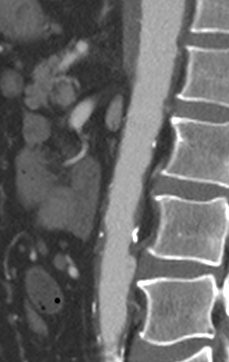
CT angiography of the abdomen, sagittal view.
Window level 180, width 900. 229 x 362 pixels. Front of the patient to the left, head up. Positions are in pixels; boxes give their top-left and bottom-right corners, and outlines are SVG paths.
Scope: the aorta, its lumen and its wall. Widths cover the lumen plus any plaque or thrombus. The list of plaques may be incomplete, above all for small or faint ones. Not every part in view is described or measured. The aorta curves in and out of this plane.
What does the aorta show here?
Aorta from the diaphragm to the abdominal part outline M142 0H183V4L156 149L145 166L135 228L139 231L137 277L132 278L126 336L117 345H106L96 340L92 329L94 265L102 214L120 156L117 148L128 121L125 114L139 79Z: single lumen, without aneurysm or stenosis. Non-calcified plaque or thrombus: outline M97 288L100 290L101 334L95 336L92 320L96 314L97 304L94 301L96 298L94 292Z; outline M103 226L106 227L107 240L102 252L101 278L98 280L94 275V265L96 254L101 253L97 250V244L102 236Z; outline M140 193L143 196L140 199L137 226L134 227L133 214Z. Wall calcification: (x=135, y=238); (x=153, y=144).